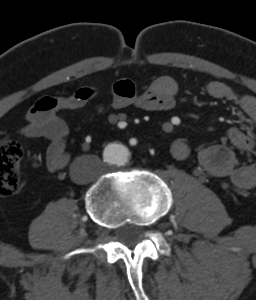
Transverse CT angiogram image through the abdomen.
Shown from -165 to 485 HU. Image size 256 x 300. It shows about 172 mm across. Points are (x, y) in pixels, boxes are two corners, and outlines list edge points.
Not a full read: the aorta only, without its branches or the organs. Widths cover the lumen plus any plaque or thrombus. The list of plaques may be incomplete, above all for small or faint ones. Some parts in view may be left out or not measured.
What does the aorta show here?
Abdominal aorta outline (111, 143) (121, 144) (127, 149) (128, 160) (124, 165) (109, 164) (103, 159) (103, 151) (105, 147): not aneurysmal, dissected or narrowed, 18 x 15 mm.